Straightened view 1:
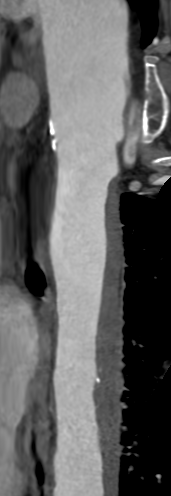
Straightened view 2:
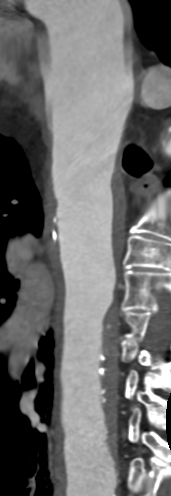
Straightened (curved planar) CT angiography reformats of the aorta in two planes at right angles.
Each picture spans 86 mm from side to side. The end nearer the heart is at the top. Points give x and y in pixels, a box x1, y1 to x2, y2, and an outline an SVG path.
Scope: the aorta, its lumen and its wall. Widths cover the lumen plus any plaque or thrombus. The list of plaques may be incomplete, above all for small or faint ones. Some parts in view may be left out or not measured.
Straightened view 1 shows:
Aorta from the ascending part to the arch x1=32 y1=0 x2=127 y2=158: mild dilatation, greatest width here about 40 mm. Wall calcification: (x=52, y=131).
Aorta from the arch to the descending thoracic part x1=43 y1=129 x2=123 y2=495: non-enhancing thickening of the wall that narrows the lumen, up to about 36 mm wide on this picture. Patent lumen: (x=79, y=230). Wall thickening: (x=52, y=404); (x=55, y=317); (x=107, y=362). Wall calcification: (x=52, y=132); (x=97, y=379).
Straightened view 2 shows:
Aorta from the ascending part to the arch x1=30 y1=0 x2=133 y2=149: mild dilatation, up to about 43 mm wide on this picture.
Aorta from the arch to the descending thoracic part x1=43 y1=147 x2=126 y2=495: non-enhancing wall thickening beside a narrowed lumen, greatest width here about 40 mm. Patent lumen: (x=84, y=211). Wall thickening: (x=59, y=466); (x=109, y=338). Wall calcification: (x=54, y=235); (x=101, y=371); (x=102, y=358).
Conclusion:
Mild dilatation of the ascending aorta and aortic arch. Non-enhancing wall thickening of the aortic arch and descending aorta. Calcified plaque.